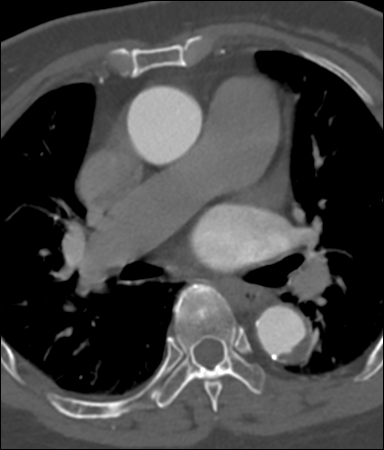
CT angiography of the chest, axial slice.
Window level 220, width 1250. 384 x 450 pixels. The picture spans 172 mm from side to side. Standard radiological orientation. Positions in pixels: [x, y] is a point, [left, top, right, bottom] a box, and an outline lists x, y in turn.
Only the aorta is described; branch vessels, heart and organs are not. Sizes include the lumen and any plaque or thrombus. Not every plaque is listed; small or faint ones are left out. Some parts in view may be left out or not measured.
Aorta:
Proximal ascending aorta [128, 87, 200, 162]: no aneurysm, dissection or stenosis, 34 x 33 mm.
Descending thoracic aorta [255, 306, 309, 362]: not aneurysmal, dissected or narrowed, measuring 26 by 22 mm. Patent lumen: outline [275, 306, 293, 311, 302, 320, 305, 329, 299, 342, 285, 353, 269, 353, 258, 336, 261, 315, 268, 308]. Non-calcified wall material: outline [306, 333, 309, 333, 308, 348, 299, 357, 282, 359, 280, 355, 288, 353], on the left posterior side. Wall calcification: [258, 323], on the right side; [274, 357], on the posterior side.
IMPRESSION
No aneurysm, dissection or stenosis here. Calcified and non-calcified wall material.